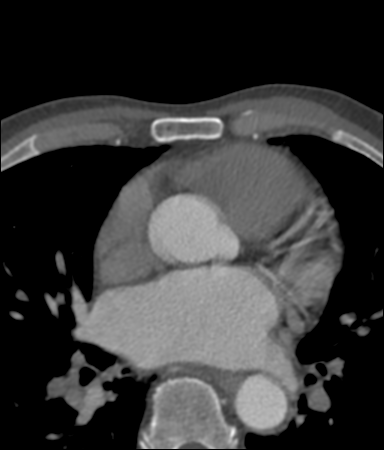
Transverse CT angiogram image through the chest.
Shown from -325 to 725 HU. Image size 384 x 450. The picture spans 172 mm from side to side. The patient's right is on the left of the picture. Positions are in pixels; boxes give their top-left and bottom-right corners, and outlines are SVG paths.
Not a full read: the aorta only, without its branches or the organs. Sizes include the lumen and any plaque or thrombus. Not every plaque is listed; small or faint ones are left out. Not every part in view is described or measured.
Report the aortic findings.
Proximal ascending aorta: x1=149 y1=195 x2=237 y2=261
- finding: no dissection or stenosis seen; the true width is hard to judge on this cut
- size: short axis about 30 mm (oblique cut)
Descending aorta: x1=236 y1=375 x2=287 y2=429
- finding: no aneurysm, dissection or stenosis
- size: diameter about 24 mm
- lumen: about 400 HU